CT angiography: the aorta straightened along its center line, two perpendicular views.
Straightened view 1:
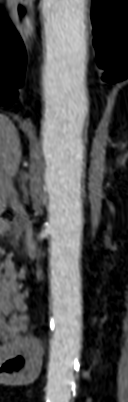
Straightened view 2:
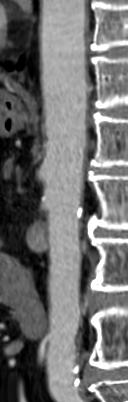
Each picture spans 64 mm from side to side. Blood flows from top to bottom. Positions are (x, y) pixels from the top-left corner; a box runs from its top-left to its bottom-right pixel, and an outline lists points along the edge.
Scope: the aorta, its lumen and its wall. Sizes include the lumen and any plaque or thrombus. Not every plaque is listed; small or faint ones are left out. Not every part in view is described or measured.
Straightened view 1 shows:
Aorta from the descending thoracic part to the abdominal part (36, 0)-(91, 401): single lumen, without aneurysm or stenosis, greatest width here about 24 mm. Lumen: outline (43, 0) (82, 0) (83, 4) (86, 108) (79, 132) (79, 346) (69, 370) (74, 381) (67, 401) (47, 397) (56, 329) (53, 239) (47, 230) (51, 201) (43, 152) (47, 107), near 210 HU. Non-calcified wall material: (43, 60); (83, 133); (85, 21). Calcified plaque: (48, 401); (52, 325); (73, 387); (77, 366).
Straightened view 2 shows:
Aorta from the descending thoracic part to the abdominal part (37, 0)-(92, 401): no aneurysm, dissection or stenosis, up to about 25 mm wide on this picture. Non-calcified wall material: (44, 132); (82, 187). Calcified plaque: (76, 369); (76, 382); (79, 213).
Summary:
No aneurysm, dissection or stenosis here. Atherosclerosis, with calcified and non-calcified wall material.